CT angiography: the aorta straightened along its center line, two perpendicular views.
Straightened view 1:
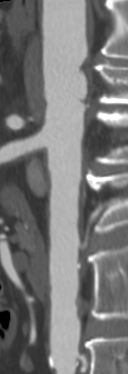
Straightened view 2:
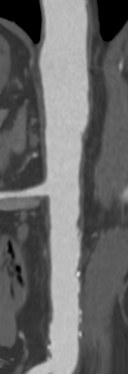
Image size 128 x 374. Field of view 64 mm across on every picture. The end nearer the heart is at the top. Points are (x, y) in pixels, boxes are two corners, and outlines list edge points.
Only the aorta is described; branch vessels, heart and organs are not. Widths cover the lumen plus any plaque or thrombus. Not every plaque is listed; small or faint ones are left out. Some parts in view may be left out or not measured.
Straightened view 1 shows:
Aorta from the descending thoracic part to the abdominal part (41, 0)-(91, 373): not aneurysmal, dissected or narrowed, up to about 23 mm wide on this picture. Non-calcified plaque or thrombus: outline (83, 62) (89, 63) (91, 71) (89, 79) (80, 69), near 40 HU. Wall calcification: (51, 362).
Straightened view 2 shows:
Aorta from the descending thoracic part to the abdominal part (39, 0)-(89, 373): not aneurysmal, dissected or narrowed, up to about 24 mm wide on this picture.
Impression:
No aneurysm, dissection or stenosis here. Atherosclerosis, with calcified and non-calcified wall material.